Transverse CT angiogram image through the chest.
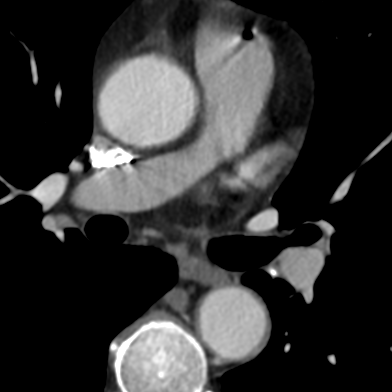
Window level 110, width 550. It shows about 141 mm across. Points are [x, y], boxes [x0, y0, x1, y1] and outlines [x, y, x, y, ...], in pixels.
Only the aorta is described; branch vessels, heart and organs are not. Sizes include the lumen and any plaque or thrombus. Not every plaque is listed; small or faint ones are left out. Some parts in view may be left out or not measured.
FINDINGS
Ascending aorta [99, 56, 195, 146]: single lumen, without aneurysm or stenosis, about 34 mm across.
Descending aorta [199, 287, 264, 357]: no aneurysm, dissection or stenosis, diameter about 25 mm.
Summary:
No aneurysm, dissection or stenosis here.